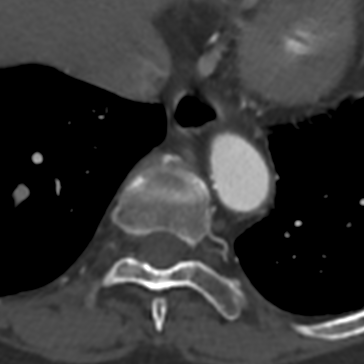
Transverse CT angiogram image through the chest.
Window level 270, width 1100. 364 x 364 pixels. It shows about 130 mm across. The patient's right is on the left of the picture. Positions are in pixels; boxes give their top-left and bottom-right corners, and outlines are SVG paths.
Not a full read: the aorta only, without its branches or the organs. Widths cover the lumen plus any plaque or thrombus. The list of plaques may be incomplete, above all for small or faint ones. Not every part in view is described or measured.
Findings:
Descending aorta x1=206 y1=134 x2=268 y2=212: not aneurysmal, dissected or narrowed, about 21 mm wide, cut at a slant.
Summary:
No aneurysm, dissection or stenosis here.